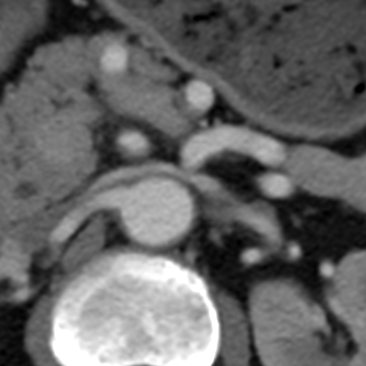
CT angiography of the abdomen, axial slice.
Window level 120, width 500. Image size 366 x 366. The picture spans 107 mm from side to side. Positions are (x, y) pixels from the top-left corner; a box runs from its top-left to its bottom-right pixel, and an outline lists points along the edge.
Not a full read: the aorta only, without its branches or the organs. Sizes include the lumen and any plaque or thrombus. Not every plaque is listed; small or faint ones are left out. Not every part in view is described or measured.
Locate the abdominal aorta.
Outline (148, 180) (168, 180) (190, 199) (190, 220) (159, 244) (140, 241) (122, 214) (122, 194).
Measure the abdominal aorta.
About 19 mm across.
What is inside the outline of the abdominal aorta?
Patent lumen: near 210 HU.
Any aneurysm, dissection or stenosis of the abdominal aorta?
No aneurysm, dissection or stenosis.